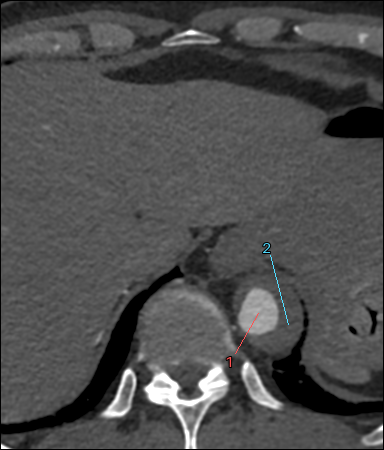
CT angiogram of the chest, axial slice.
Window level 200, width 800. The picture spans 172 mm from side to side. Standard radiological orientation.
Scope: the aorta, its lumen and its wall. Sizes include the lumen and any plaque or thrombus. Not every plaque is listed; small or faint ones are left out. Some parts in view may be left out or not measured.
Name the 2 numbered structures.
1. Lumen of the descending aorta.
2. Wall thickening in the descending aorta.
Non-enhancing wall thickening of the descending aorta.